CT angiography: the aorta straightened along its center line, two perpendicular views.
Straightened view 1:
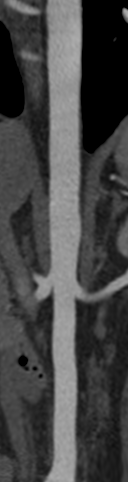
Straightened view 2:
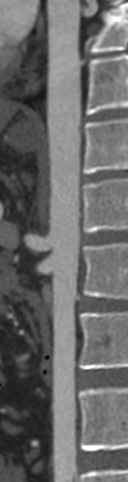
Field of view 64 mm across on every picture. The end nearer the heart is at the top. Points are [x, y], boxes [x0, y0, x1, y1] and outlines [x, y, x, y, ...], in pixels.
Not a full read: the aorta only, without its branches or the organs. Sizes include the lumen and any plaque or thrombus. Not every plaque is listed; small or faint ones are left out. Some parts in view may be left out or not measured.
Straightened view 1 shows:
Aorta from the descending thoracic part to the abdominal part outline [50, 0, 78, 0, 80, 21, 76, 113, 79, 234, 74, 261, 75, 282, 79, 288, 73, 298, 72, 343, 75, 369, 73, 481, 46, 481, 56, 452, 53, 350, 56, 301, 50, 278]: single lumen, without aneurysm or stenosis, greatest width here about 16 mm.
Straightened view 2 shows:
Aorta from the descending thoracic part to the abdominal part outline [49, 0, 78, 0, 79, 6, 76, 31, 79, 62, 78, 252, 72, 303, 75, 470, 71, 481, 55, 481, 55, 273, 49, 269, 48, 260, 54, 251, 50, 241, 53, 195, 48, 120]: no aneurysm, dissection or stenosis, greatest width here about 15 mm.
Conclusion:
No aneurysm, dissection or stenosis here.